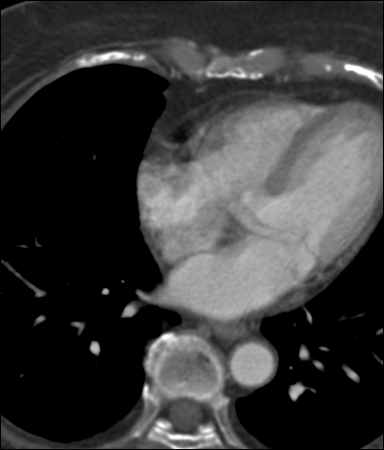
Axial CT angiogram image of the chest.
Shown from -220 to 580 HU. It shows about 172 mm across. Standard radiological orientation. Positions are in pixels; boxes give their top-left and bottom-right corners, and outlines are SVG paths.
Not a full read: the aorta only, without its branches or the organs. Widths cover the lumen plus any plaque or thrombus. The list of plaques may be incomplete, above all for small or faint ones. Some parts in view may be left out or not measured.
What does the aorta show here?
Descending aorta x1=231 y1=344 x2=272 y2=384: single lumen, without aneurysm or stenosis, diameter about 19 mm. Patent lumen: near 300 HU.